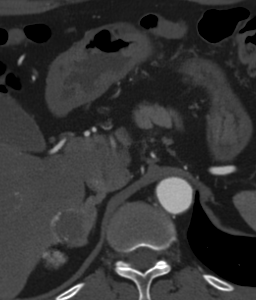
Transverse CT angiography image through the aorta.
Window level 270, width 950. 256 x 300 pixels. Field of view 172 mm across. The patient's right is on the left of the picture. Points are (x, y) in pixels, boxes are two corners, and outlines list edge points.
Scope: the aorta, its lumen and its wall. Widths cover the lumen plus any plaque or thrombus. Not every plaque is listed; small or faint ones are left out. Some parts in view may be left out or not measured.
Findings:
Aorta (157, 177)-(191, 213): no aneurysm, dissection or stenosis, about 24 mm across. Patent lumen: about 440 HU.
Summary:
No aneurysm, dissection or stenosis here.